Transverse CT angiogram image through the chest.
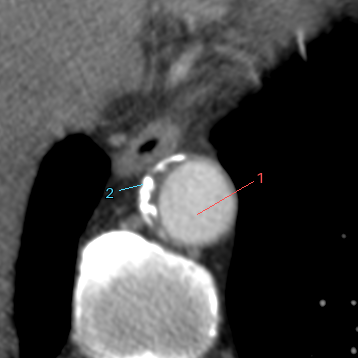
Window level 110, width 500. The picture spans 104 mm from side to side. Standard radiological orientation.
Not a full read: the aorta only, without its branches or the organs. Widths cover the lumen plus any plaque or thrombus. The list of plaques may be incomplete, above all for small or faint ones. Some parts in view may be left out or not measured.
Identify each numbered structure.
1. Lumen of the descending aorta.
2. Wall calcification in the descending aorta.
No aneurysm, dissection or stenosis here. Atherosclerosis, with calcified and non-calcified wall material.